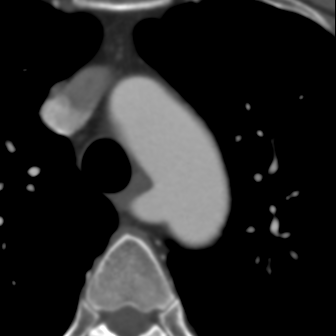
Transverse CT angiography image through the upper chest.
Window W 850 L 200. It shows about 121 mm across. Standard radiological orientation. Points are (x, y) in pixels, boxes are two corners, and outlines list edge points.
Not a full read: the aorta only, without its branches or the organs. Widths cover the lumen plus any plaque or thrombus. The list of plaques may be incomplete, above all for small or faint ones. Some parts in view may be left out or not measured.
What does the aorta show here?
Aortic arch: (110, 77)-(226, 243)
- finding: normal
- size: seen along its length, about 26 mm in width